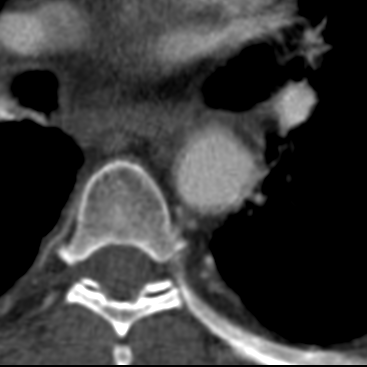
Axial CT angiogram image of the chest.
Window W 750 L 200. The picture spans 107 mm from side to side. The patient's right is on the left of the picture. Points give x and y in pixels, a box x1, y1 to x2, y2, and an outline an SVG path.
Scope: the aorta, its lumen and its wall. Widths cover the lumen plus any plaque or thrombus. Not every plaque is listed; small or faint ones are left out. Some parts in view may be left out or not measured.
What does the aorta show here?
Descending thoracic aorta x1=179 y1=134 x2=250 y2=209: no aneurysm, dissection or stenosis, measuring 22 by 21 mm.